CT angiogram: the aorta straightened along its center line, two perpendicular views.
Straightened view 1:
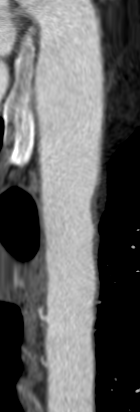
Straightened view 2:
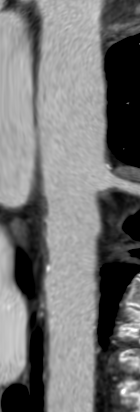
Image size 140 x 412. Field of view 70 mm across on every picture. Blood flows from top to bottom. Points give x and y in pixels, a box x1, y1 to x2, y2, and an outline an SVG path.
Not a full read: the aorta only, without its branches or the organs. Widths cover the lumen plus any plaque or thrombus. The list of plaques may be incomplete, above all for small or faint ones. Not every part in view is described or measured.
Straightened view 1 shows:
Aorta from the ascending part to the descending thoracic part: x1=31 y1=0 x2=107 y2=411
- finding: not aneurysmal, dissected or narrowed
- size: up to about 34 mm wide on this picture
- non-calcified wall material: outline M100 169L106 173L103 177L106 184L100 196V209L102 210L98 226L100 247L97 254L93 255L94 225L91 220L90 205Z, near 10 HU
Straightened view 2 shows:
Aorta from the ascending part to the descending thoracic part: x1=28 y1=0 x2=114 y2=411
- finding: no aneurysm, dissection or stenosis
- size: up to about 34 mm wide on this picture
- non-calcified wall material: (x=40, y=218); (x=46, y=255)
- calcified plaque: (x=48, y=268)
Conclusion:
No aneurysm, dissection or stenosis here. Atherosclerosis, with calcified plaque and non-calcified plaque or thrombus.